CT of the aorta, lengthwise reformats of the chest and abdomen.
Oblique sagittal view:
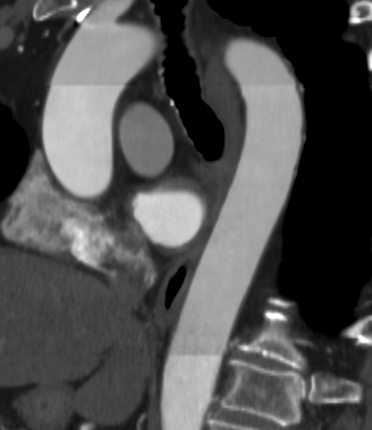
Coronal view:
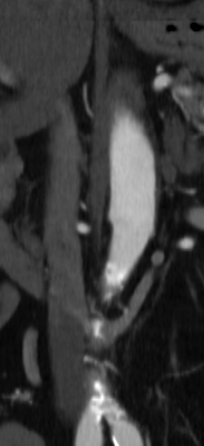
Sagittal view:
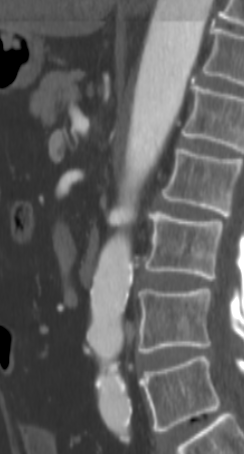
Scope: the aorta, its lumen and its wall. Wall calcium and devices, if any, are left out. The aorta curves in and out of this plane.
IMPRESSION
Contrast-enhanced, arterial phase. Attenuation in the aorta is near 500 HU. No aneurysm or dissection; normal aorta or age-related change in a patient over 70.